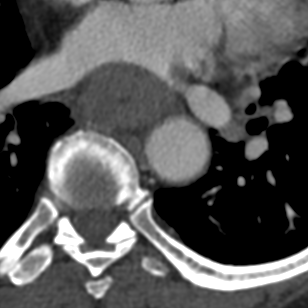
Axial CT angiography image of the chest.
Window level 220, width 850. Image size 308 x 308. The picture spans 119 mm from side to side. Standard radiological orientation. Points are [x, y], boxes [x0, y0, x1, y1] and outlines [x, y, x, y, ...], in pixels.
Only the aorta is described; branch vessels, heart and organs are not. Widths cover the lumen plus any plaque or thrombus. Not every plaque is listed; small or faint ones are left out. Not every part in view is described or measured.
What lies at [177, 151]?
Lumen of the descending aorta.
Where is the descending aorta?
Outline [178, 121, 189, 123, 203, 135, 205, 158, 189, 176, 163, 176, 154, 167, 148, 154, 148, 145, 157, 130].
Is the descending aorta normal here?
No aneurysm, dissection or stenosis.
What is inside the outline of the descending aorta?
Lumen: near 300 HU.
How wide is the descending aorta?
22 x 22 mm.